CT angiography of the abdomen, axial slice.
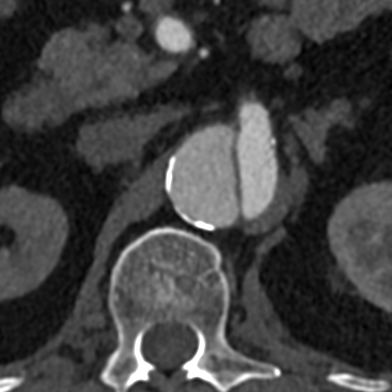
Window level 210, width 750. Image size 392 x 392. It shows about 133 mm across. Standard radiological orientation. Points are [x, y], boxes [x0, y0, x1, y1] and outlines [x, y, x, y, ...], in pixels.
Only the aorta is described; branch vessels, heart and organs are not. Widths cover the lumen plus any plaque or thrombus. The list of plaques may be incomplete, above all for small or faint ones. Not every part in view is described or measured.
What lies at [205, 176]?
False lumen of the abdominal aorta.
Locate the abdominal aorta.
Outline [215, 125, 271, 139, 275, 143, 277, 181, 271, 203, 257, 217, 241, 217, 217, 229, 200, 229, 173, 208, 172, 199, 166, 193, 166, 171, 170, 157, 194, 133].
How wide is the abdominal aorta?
40 x 34 mm.
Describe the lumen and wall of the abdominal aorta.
True lumen: outline [227, 127, 235, 133, 245, 131, 265, 137, 275, 151, 277, 181, 273, 199, 257, 217, 245, 217, 238, 211, 241, 177, 237, 150, 229, 141], along the left wall, near 350 HU. False lumen: outline [215, 125, 224, 126, 236, 179, 236, 218, 223, 227, 205, 219, 204, 213, 201, 217, 192, 217, 179, 206, 180, 199, 172, 200, 176, 151, 194, 133], on the right side, near 260 HU. Wall calcification: [169, 177], along the right wall; [201, 224], on the right posterior side.
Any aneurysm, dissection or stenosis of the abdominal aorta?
Dissection, with two lumens.